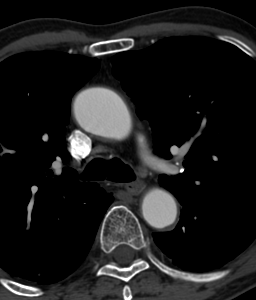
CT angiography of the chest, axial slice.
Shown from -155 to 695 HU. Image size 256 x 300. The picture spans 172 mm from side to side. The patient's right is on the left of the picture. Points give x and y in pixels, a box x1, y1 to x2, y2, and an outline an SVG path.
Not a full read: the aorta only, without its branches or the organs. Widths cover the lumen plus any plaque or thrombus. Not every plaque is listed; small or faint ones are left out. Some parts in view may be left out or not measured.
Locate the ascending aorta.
x1=73 y1=85 x2=133 y2=142.
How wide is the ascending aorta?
About 36 mm wide, cut at a slant.
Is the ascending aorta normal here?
Borderline in width, below aneurysm size; no dissection or stenosis.
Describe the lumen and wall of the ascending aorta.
Patent lumen: near 410 HU. Non-calcified plaque or thrombus: (x=103, y=139), on the posterior side; (x=130, y=109), on the left side.
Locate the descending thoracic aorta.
x1=139 y1=188 x2=178 y2=229.
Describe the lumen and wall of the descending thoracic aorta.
Patent lumen: about 400 HU.
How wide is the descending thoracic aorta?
Measuring 30 by 25 mm.
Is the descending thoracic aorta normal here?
Single lumen, without aneurysm or stenosis.